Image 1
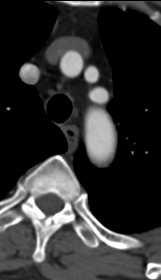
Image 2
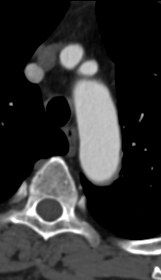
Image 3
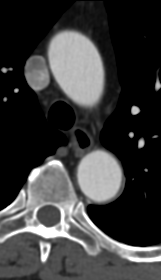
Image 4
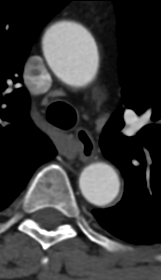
Consecutive axial CT angiogram images running from head to feet.
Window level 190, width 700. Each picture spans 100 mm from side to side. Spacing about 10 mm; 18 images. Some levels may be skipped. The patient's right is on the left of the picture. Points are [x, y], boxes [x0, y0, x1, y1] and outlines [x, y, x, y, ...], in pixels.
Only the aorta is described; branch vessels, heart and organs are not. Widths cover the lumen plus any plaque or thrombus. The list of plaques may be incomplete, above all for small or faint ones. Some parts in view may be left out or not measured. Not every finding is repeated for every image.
Image 4. Ascending aorta [43, 22, 97, 85]: single lumen, without aneurysm or stenosis, about 32 mm wide, cut at a slant. Descending aorta [80, 163, 118, 205]: not aneurysmal, dissected or narrowed, about 26 mm across.
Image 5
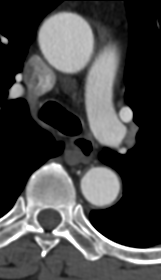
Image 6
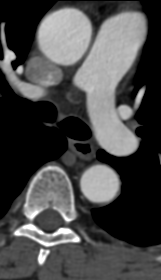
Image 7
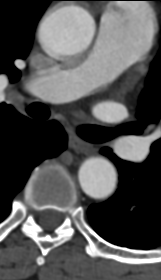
Image 7. Ascending aorta [39, 5, 94, 59]: single lumen, without aneurysm or stenosis, diameter about 34 mm. Descending aorta [79, 157, 116, 197]: no aneurysm, dissection or stenosis, diameter about 25 mm.
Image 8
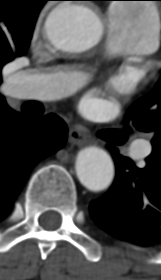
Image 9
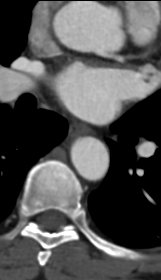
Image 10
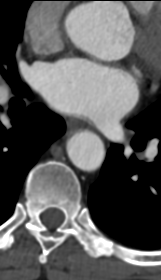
Image 9. Proximal ascending aorta [54, 1, 120, 54]: single lumen, without dissection or stenosis; this cut does not show the true width, partly outside the picture. Descending aorta [71, 137, 108, 179]: single lumen, without aneurysm or stenosis, measuring 28 by 22 mm.
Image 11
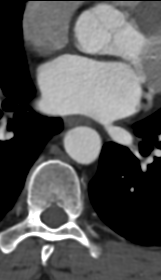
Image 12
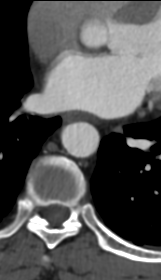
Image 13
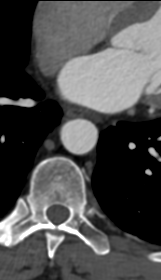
Image 13. Descending aorta [62, 120, 96, 153]: not aneurysmal, dissected or narrowed, about 22 mm across.
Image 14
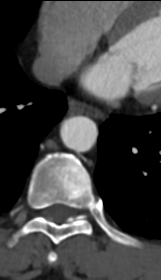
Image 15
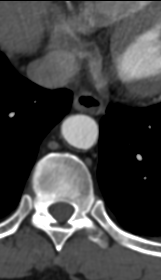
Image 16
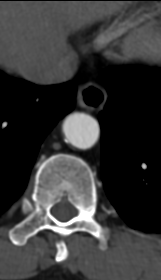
Image 14. Descending aorta [62, 116, 96, 151]: not aneurysmal, dissected or narrowed, about 22 mm across.
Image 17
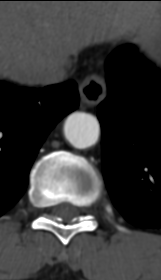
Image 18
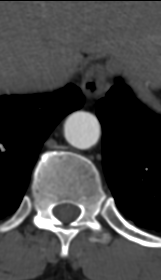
Image 17. Descending aorta [65, 113, 98, 148]: single lumen, without aneurysm or stenosis, about 22 mm across.
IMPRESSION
Borderline calibre of the ascending aorta, seen on image 5. No dissection or stenosis on these images.